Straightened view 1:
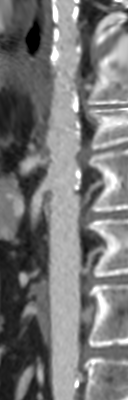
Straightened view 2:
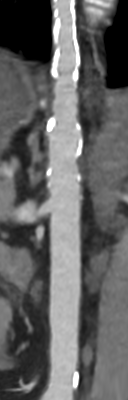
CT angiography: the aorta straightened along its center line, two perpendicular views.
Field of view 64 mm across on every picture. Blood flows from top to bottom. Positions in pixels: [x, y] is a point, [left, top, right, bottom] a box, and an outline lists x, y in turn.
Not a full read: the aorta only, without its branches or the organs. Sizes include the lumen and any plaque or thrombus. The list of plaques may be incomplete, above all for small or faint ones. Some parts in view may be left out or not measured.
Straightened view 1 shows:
[{"segment": "aorta from the descending thoracic part to the abdominal part", "location": "[46, 0, 82, 399]", "finding": "not aneurysmal, dissected or narrowed", "size": "greatest width here about 16 mm", "wall calcification": "[54, 56]; [75, 107]; [76, 11]; [77, 125]; [78, 49]; [78, 174]"}]
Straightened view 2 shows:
[{"segment": "aorta from the descending thoracic part to the abdominal part", "location": "[44, 0, 81, 399]", "finding": "single lumen, without aneurysm or stenosis", "size": "up to about 16 mm wide on this picture", "wall calcification": "[56, 30]; [78, 59]; [79, 151]"}]
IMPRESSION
No aneurysm, dissection or stenosis here. Atherosclerosis, with calcified plaque.